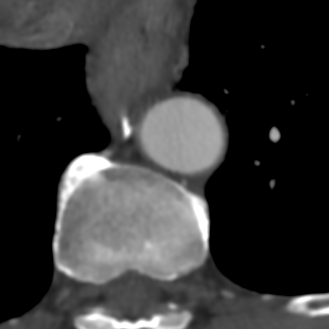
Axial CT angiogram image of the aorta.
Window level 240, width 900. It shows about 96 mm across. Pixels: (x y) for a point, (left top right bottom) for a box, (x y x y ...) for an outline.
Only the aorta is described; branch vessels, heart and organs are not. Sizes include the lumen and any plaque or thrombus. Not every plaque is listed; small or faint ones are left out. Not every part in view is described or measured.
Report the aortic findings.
Aorta: (141 99 223 171)
- finding: not aneurysmal, dissected or narrowed
- size: measuring 25 by 21 mm